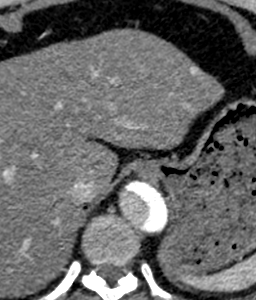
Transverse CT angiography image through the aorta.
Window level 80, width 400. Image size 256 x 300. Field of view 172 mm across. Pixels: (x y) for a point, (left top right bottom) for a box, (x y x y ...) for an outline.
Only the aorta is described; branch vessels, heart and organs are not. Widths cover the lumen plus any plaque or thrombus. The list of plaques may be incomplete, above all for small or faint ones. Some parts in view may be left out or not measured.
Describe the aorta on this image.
Aorta: (120 181 167 231)
- finding: dissected, with a true and a false lumen
- size: about 29 mm wide, cut at a slant
- true lumen: (138 218), on the right posterior side
- false lumen: (156 212), on the left side, about 340 HU